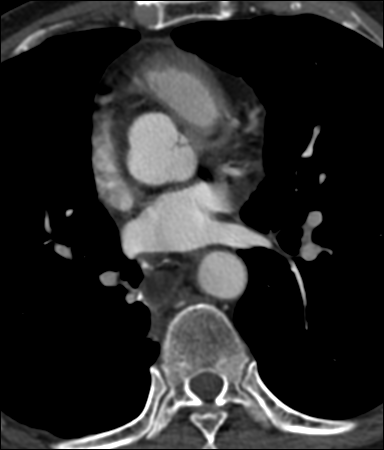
Axial CT angiography image of the chest.
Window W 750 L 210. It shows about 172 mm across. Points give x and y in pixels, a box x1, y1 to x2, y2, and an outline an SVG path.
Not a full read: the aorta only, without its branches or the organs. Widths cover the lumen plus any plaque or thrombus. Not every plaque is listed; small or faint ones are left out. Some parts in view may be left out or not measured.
Findings:
Proximal ascending aorta (x=136, y=167): no dissection or stenosis seen.
Descending thoracic aorta x1=200 y1=252 x2=245 y2=297: no aneurysm, dissection or stenosis, about 21 mm across.
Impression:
No aneurysm, dissection or stenosis here.